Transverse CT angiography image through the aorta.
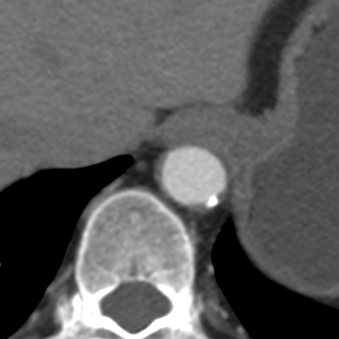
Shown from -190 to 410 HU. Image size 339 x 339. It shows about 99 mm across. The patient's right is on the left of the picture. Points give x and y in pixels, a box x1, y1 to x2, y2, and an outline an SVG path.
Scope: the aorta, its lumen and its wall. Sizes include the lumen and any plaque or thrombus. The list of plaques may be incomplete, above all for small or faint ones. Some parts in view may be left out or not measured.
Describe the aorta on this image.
Aorta outline M177 148H199L219 163L223 186L215 196L201 203H184L169 193L162 179V165Z: no aneurysm, dissection or stenosis, diameter about 17 mm.